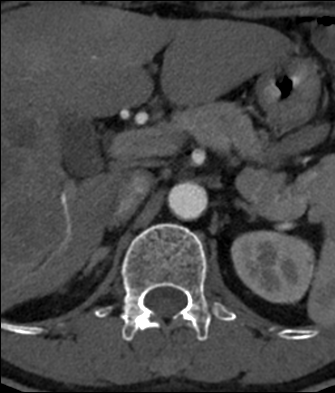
Transverse CT angiogram image through the abdomen.
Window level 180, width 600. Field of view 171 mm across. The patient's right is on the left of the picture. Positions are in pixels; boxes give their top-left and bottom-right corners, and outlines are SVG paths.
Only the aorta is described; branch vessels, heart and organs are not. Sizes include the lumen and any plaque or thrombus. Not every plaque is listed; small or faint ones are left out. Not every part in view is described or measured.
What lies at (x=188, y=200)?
Lumen of the abdominal aorta.
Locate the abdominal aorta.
x1=169 y1=183 x2=206 y2=218.
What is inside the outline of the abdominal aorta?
Lumen: about 290 HU.
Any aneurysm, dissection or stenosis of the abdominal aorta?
Single lumen, without aneurysm or stenosis.
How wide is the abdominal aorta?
Measuring 19 by 18 mm.